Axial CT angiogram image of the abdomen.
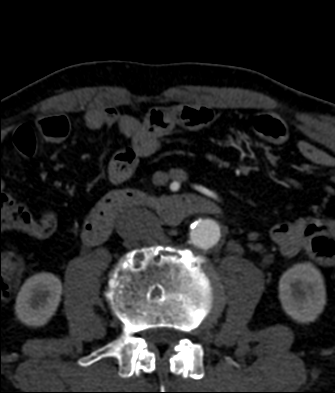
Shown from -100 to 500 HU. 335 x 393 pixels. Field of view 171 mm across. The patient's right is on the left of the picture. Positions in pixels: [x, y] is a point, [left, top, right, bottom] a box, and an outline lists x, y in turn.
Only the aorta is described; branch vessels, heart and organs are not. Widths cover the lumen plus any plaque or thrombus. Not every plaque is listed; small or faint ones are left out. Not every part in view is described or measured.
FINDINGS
Abdominal aorta [187, 217, 223, 252]: single lumen, without aneurysm or stenosis, measuring 19 by 18 mm. Lumen: outline [202, 219, 214, 220, 219, 225, 220, 233, 218, 241, 205, 250, 196, 247, 190, 241, 190, 230, 197, 228]. Calcified plaque: [193, 225], on the right anterior side.
Conclusion:
No aneurysm, dissection or stenosis here. Atherosclerosis, with aortic wall calcification.